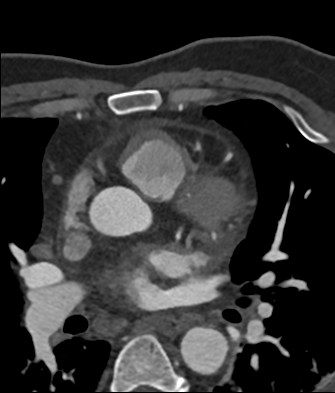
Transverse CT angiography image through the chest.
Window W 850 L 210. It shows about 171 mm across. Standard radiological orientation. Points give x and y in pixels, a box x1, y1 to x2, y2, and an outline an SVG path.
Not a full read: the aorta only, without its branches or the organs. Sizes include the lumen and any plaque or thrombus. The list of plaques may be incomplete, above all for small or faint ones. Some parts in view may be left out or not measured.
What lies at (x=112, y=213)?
Contrast-filled lumen of the ascending aorta.
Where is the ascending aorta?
Outline M113 186H122L133 190L147 204L151 210V223L145 230L123 236H111L94 228L89 218L90 204L100 191Z.
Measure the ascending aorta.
About 26 mm wide, cut at a slant.
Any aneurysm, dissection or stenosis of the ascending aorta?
No aneurysm, dissection or stenosis.
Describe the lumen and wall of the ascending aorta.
Contrast-filled lumen: near 370 HU.
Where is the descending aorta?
Outline M195 326L213 328L226 338V355L222 364L211 374H201L193 370L182 358V338Z.
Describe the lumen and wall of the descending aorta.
Contrast-filled lumen: about 320 HU.
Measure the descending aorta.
Diameter about 24 mm.
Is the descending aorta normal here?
No aneurysm, dissection or stenosis.